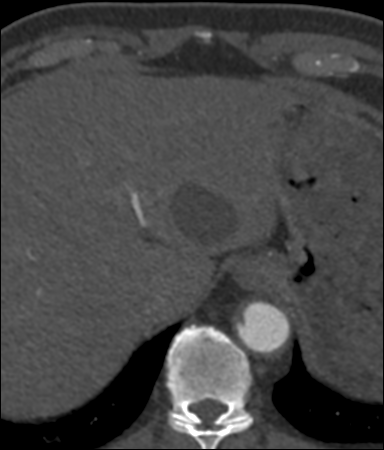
CT angiography of the aorta, axial slice.
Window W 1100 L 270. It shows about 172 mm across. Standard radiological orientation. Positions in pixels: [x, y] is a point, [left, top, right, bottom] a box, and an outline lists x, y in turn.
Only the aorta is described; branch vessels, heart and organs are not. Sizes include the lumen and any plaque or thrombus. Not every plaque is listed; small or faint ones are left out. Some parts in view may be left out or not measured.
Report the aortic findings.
[{"segment": "aorta", "location": "[234, 297, 291, 354]", "finding": "single lumen, without aneurysm or stenosis", "size": "diameter about 26 mm", "lumen": "[265, 328], near 450 HU", "non-calcified wall material": "outline [245, 303, 248, 303, 248, 306, 243, 311, 243, 323, 234, 323, 237, 312], on the right anterior side; outline [257, 297, 269, 297, 280, 302, 287, 309, 290, 319, 273, 305, 255, 302], along the left anterior wall"}]